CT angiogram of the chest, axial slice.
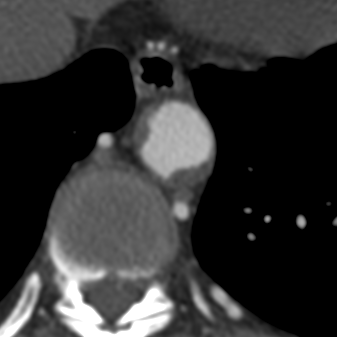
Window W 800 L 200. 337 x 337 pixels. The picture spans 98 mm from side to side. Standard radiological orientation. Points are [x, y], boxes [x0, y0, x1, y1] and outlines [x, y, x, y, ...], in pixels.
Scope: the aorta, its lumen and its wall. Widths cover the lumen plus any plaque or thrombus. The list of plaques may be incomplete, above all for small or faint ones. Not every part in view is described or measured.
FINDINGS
Descending aorta [143, 102, 211, 175]: normal, measuring 22 by 20 mm. Contrast-filled lumen: about 350 HU.
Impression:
Normal aorta here.